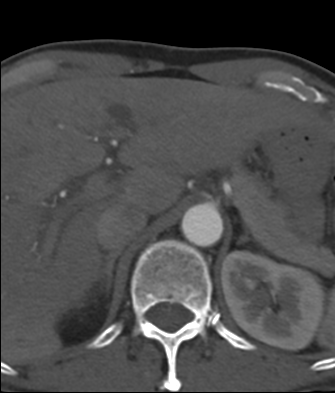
Axial CT angiogram image of the aorta.
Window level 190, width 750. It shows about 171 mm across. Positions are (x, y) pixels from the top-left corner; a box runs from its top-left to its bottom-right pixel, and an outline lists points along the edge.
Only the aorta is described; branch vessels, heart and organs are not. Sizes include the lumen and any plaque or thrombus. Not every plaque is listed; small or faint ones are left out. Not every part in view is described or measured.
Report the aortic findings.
Aorta (183, 206)-(220, 245): normal, diameter about 20 mm.